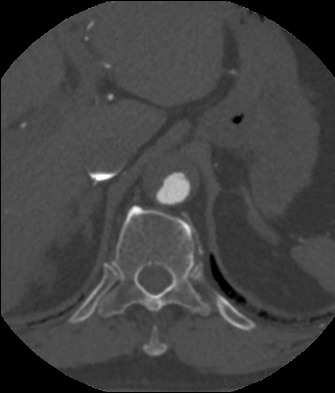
Transverse CT angiography image through the aorta.
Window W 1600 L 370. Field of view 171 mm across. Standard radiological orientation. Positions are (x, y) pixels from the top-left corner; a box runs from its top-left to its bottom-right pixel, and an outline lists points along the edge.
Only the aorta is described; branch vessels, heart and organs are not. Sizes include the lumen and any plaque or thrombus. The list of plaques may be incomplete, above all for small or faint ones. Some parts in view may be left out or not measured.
FINDINGS
Aorta (144, 151)-(199, 206): dissected, with a true and a false lumen, measuring 29 by 29 mm. True lumen: outline (174, 172) (184, 174) (189, 181) (189, 193) (181, 202) (161, 203) (157, 200) (156, 193) (160, 189) (162, 181), on the posterior side, near 710 HU. False lumen: (165, 164), near 50 HU.
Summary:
Dissection of the aorta.